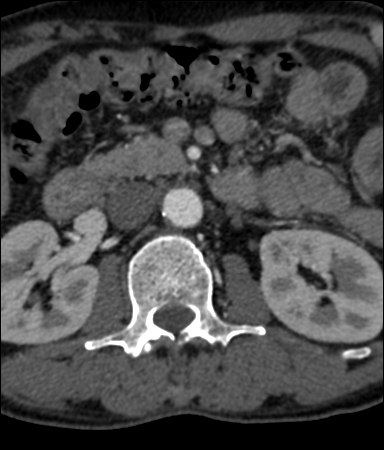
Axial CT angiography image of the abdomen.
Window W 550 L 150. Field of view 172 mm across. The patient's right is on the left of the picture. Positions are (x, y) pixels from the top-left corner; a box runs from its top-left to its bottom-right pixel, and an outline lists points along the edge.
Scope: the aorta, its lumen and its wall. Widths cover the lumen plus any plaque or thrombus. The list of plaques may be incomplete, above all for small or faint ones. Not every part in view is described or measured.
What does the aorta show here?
Abdominal aorta outline (173, 189) (191, 189) (198, 196) (201, 215) (194, 224) (175, 225) (164, 214) (165, 197): no aneurysm, dissection or stenosis, diameter about 17 mm. Lumen: about 270 HU.